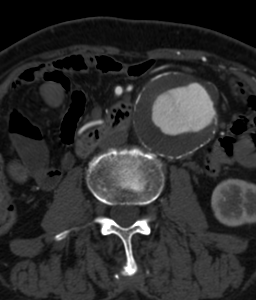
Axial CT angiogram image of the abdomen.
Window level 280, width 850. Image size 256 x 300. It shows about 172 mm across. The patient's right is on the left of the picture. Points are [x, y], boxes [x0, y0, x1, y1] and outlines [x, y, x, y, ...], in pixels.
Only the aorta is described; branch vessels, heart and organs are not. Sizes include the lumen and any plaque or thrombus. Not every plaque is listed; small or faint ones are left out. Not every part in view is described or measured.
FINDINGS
Abdominal aorta [132, 73, 216, 158]: aneurysmal, measuring 59 by 56 mm. Patent lumen: [183, 109]. Non-calcified plaque or thrombus: [154, 137].
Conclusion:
Aneurysm of the abdominal aorta. Non-calcified plaque or thrombus.